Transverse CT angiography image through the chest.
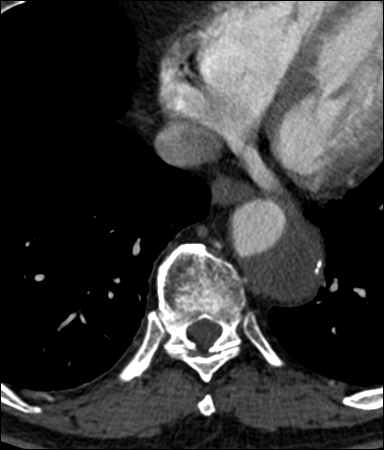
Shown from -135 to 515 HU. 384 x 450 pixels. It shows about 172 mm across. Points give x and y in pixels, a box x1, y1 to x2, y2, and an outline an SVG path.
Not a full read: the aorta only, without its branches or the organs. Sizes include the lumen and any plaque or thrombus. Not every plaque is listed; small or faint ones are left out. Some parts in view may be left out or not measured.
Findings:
Descending aorta x1=231 y1=198 x2=323 y2=302: dissected segment, short axis about 37 mm (oblique cut). True lumen: outline M267 198L278 204L284 212L285 223L281 236L266 251L241 256L234 246V213L249 201H263Z, along the right anterior wall, about 270 HU. Non-calcified plaque or thrombus: outline M278 200L287 201L297 208L303 220L314 228L323 249V265L319 264L314 272L316 277H320V282L314 293L300 302H278L267 296L252 282L246 267L240 263V258L266 252L282 233L286 232L287 218Z, on the left posterior side, about 20 HU.
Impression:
Dissection of the descending aorta.